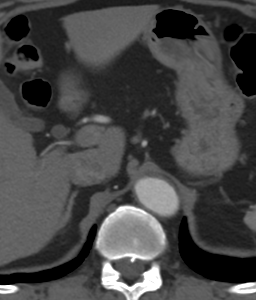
Transverse CT angiography image through the aorta.
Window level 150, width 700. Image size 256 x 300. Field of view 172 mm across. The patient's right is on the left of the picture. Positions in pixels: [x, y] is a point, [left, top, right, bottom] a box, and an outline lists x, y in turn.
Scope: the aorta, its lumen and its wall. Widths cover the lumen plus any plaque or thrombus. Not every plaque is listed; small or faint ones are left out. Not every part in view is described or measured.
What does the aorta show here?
[{"segment": "aorta", "location": "outline [145, 178, 161, 180, 173, 189, 177, 197, 177, 205, 172, 213, 160, 214, 148, 208, 140, 201, 136, 192, 136, 184, 141, 179]", "finding": "no aneurysm, dissection or stenosis", "size": "about 21 mm wide, cut at a slant"}]